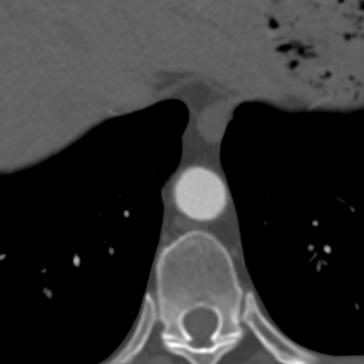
Axial CT angiography image of the chest.
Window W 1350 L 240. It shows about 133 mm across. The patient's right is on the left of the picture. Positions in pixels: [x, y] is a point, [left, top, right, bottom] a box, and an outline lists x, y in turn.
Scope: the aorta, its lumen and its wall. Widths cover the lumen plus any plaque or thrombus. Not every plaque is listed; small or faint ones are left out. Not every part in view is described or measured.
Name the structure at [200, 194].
Lumen of the descending thoracic aorta.
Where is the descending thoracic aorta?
[175, 167, 225, 219].
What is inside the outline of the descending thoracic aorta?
Lumen: about 540 HU.
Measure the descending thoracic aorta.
Measuring 20 by 19 mm.
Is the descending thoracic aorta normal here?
No aneurysm, dissection or stenosis.